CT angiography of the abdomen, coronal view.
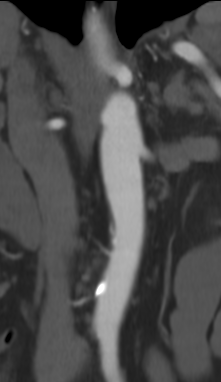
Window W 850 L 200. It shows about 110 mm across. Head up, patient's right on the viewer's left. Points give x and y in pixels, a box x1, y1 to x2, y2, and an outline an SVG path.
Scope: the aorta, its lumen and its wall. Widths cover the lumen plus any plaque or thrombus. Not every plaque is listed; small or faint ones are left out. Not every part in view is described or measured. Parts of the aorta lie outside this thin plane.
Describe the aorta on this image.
Abdominal aorta outline M113 94L129 97L144 148L138 158L142 236L115 341H101L94 326L98 303L95 290L110 263L107 252L112 213L104 182L102 112Z: no aneurysm, dissection or stenosis, greatest width here about 20 mm. Non-calcified plaque or thrombus: (x=112, y=220), about 80 HU. Wall calcification: (x=100, y=289).